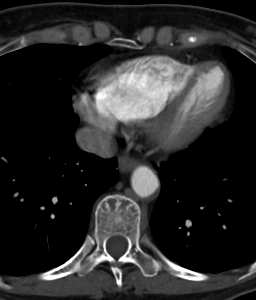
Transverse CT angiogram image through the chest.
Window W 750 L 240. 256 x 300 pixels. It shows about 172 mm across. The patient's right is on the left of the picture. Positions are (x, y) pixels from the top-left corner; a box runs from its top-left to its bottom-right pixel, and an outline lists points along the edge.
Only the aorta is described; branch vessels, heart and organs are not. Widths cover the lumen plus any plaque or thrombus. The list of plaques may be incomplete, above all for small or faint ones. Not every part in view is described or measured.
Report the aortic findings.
Descending aorta: (132, 167)-(158, 198)
- finding: no aneurysm, dissection or stenosis
- size: short axis about 16 mm (oblique cut)
- non-calcified wall material: outline (157, 187) (158, 192) (152, 198) (143, 197) (149, 195), on the left posterior side